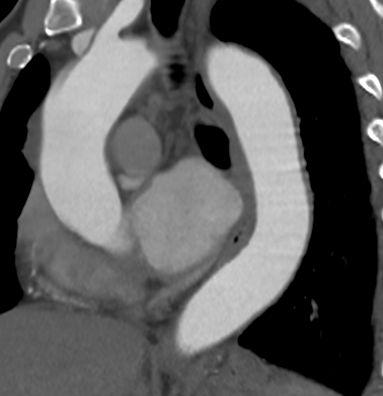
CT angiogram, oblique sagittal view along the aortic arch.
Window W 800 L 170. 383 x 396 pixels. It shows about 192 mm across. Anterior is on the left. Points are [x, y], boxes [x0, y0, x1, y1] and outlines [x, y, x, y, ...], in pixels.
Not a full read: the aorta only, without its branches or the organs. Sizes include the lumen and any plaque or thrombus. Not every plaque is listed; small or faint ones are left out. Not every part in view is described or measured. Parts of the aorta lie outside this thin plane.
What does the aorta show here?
Aorta from the ascending part to the arch outline [111, 30, 118, 30, 117, 37, 121, 40, 143, 41, 157, 61, 113, 121, 103, 141, 103, 161, 117, 192, 121, 220, 120, 224, 66, 224, 53, 209, 41, 177, 44, 106, 56, 81, 87, 54, 99, 33]: borderline in width in the ascending part, below aneurysm size; no dissection or stenosis, up to about 35 mm wide on this picture.
Descending aorta outline [221, 46, 261, 60, 283, 91, 308, 205, 307, 232, 295, 267, 280, 291, 225, 337, 188, 352, 176, 338, 182, 314, 212, 275, 246, 247, 257, 222, 249, 161, 229, 109, 208, 75, 208, 56]: not aneurysmal, dissected or narrowed, greatest width here about 28 mm.